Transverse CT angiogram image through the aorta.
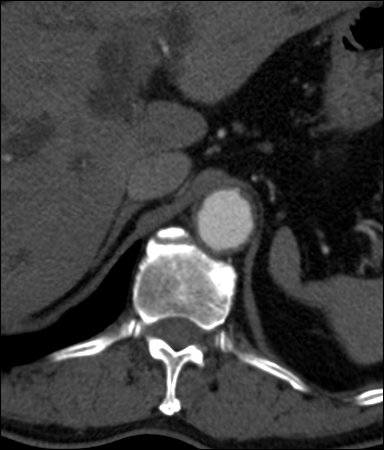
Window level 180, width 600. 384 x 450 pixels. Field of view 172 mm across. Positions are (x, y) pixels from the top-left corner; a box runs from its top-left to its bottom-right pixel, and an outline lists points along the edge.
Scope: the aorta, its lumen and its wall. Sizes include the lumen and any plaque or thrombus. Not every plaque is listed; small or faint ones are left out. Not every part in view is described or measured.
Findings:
Aorta (200, 188)-(252, 248): no aneurysm, dissection or stenosis, 28 x 23 mm. Patent lumen: about 270 HU.
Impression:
No aneurysm, dissection or stenosis here.